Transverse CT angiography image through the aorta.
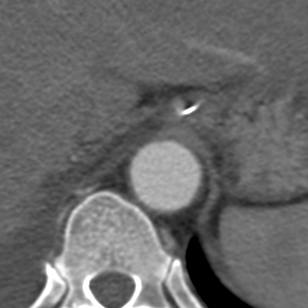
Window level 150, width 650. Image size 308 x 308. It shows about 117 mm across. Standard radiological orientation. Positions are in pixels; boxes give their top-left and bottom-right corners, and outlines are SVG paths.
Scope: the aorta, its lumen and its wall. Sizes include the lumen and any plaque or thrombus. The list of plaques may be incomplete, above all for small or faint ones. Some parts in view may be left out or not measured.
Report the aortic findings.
Aorta: x1=132 y1=141 x2=199 y2=210
- finding: not aneurysmal, dissected or narrowed
- size: diameter about 26 mm